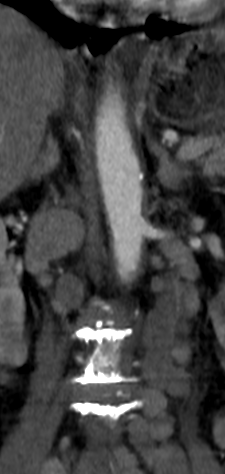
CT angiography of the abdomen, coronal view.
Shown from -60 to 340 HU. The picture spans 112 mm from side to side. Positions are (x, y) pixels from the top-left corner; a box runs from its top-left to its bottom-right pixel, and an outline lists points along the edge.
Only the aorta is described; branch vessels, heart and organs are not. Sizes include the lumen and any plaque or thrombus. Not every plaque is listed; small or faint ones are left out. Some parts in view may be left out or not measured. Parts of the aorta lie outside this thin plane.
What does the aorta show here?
Aorta from the diaphragm to the abdominal part: outline (103, 79) (116, 82) (113, 90) (123, 100) (131, 148) (146, 175) (146, 182) (140, 185) (140, 215) (159, 232) (142, 237) (136, 268) (127, 278) (121, 278) (118, 270) (112, 225) (98, 172) (93, 170) (98, 107) (102, 106) (96, 102) (106, 98) (97, 95)
- finding: no aneurysm, dissection or stenosis
- size: greatest width here about 22 mm
- non-calcified wall material: outline (103, 79) (113, 79) (116, 85) (107, 90) (105, 96) (99, 96), about 70 HU